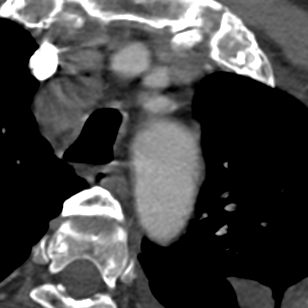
Axial CT angiography image of the upper chest.
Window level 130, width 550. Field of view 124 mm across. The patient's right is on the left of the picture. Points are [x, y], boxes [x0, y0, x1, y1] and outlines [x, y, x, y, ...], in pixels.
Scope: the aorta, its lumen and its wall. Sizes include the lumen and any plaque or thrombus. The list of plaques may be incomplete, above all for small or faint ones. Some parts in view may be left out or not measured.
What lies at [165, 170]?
Contrast-filled lumen of the aortic arch.
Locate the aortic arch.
[133, 118, 196, 238].
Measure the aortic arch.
Cut lengthwise, about 25 mm wide.
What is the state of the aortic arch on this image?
No aneurysm, dissection or stenosis.
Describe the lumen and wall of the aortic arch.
Contrast-filled lumen: near 190 HU.